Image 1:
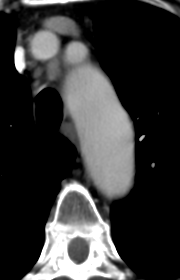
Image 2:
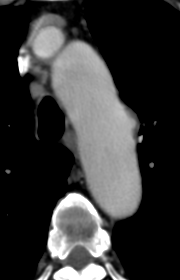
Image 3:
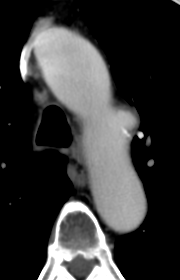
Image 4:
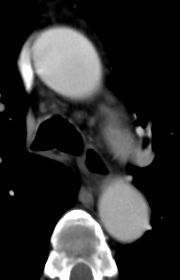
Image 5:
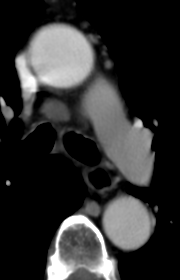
Axial CT angiography series of the aorta from top to bottom.
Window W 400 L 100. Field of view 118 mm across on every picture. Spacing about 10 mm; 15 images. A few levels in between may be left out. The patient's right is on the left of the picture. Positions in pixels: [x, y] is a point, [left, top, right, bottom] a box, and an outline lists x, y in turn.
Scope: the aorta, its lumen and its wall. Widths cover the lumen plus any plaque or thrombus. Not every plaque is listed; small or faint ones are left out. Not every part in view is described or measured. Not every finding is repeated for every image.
Image 2. Aortic arch outline [73, 42, 88, 45, 102, 61, 114, 87, 116, 98, 134, 121, 131, 135, 134, 141, 139, 195, 136, 206, 126, 214, 112, 215, 93, 194, 82, 159, 77, 130, 66, 106, 53, 87, 54, 53, 58, 48, 65, 48]: mild dilatation, cut lengthwise, about 36 mm wide.
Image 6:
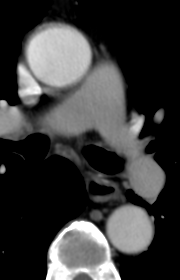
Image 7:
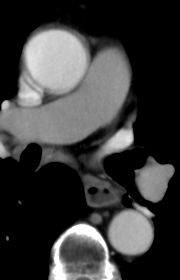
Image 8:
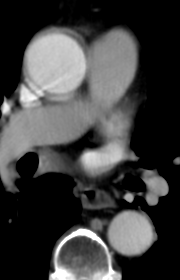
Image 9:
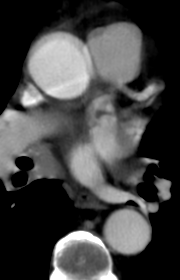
Image 6. Ascending aorta [26, 25, 90, 86]: mildly dilated, 43 x 40 mm. Descending thoracic aorta [107, 206, 151, 251]: not aneurysmal, dissected or narrowed, about 30 mm across.
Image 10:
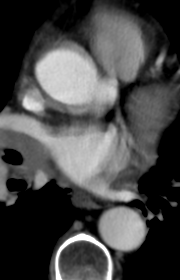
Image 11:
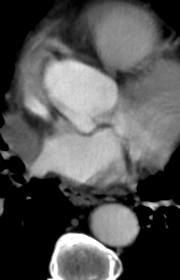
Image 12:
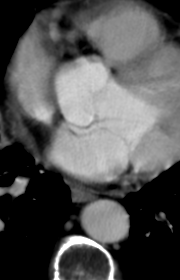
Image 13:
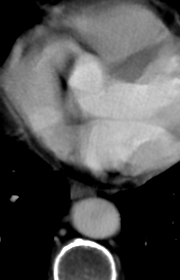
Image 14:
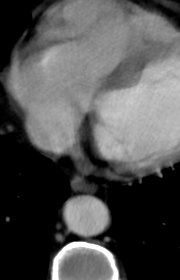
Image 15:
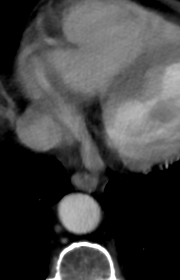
Image 15. Descending thoracic aorta [60, 195, 98, 232]: not aneurysmal, dissected or narrowed, diameter about 26 mm.
Conclusion:
Mild dilatation of the ascending aorta, aortic arch and descending thoracic aorta, seen from images 2 to 8. No dissection or stenosis on these images. Atherosclerosis, with non-calcified plaque or thrombus.